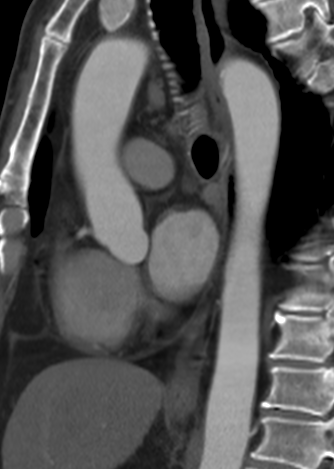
Oblique sagittal (candy-cane) CT angiogram reformat of the thoracic aorta.
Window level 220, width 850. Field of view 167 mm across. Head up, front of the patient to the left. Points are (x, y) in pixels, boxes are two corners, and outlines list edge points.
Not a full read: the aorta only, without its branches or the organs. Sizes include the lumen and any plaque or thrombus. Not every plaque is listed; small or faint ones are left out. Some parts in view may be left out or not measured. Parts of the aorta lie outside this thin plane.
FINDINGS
Aorta from the ascending part to the arch (75, 40)-(144, 229): not aneurysmal, dissected or narrowed, up to about 27 mm wide on this picture.
Aorta from the descending thoracic part to the diaphragm outline (232, 62) (253, 65) (271, 85) (277, 117) (276, 139) (256, 224) (257, 351) (248, 433) (238, 468) (201, 468) (208, 406) (219, 359) (224, 298) (229, 281) (227, 273) (241, 221) (241, 180) (235, 128) (224, 83) (220, 81) (222, 68): no aneurysm, dissection or stenosis, up to about 23 mm wide on this picture.
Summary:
No aneurysm, dissection or stenosis here.